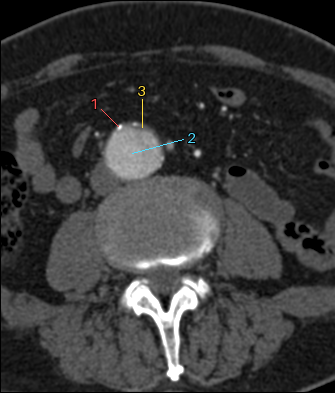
Axial CT angiography image of the abdomen.
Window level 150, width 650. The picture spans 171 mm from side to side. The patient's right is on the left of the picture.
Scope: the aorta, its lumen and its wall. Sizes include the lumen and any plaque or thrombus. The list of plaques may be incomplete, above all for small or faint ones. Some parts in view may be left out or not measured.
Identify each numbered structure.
1. Calcified plaque in the abdominal aorta.
2. Contrast-filled lumen of the abdominal aorta.
3. Non-calcified plaque or thrombus in the abdominal aorta.
Aneurysm of the abdominal aorta. Calcified plaque and non-calcified plaque or thrombus.